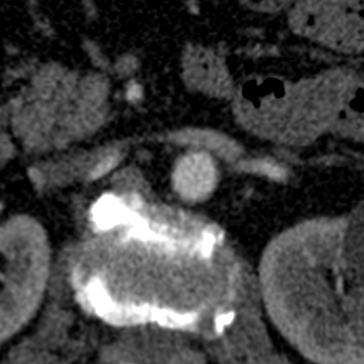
Axial CT angiography image of the abdomen.
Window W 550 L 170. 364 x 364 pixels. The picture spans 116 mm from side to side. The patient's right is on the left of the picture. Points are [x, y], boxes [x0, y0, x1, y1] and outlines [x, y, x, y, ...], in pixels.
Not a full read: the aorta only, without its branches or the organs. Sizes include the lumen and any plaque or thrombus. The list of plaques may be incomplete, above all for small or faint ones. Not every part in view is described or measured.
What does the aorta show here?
[{"segment": "abdominal aorta", "location": "outline [191, 152, 206, 152, 215, 168, 212, 187, 202, 197, 184, 197, 174, 187, 176, 167]", "finding": "no aneurysm, dissection or stenosis", "size": "16 x 13 mm"}]